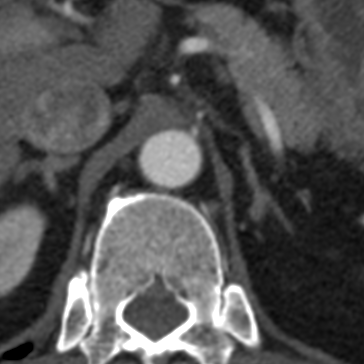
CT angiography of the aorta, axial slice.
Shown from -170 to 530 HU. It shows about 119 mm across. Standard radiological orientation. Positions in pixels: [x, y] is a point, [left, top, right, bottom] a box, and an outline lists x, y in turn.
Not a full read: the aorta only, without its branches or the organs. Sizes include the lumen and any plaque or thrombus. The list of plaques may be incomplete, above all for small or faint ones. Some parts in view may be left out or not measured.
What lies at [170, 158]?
Contrast-filled lumen of the aorta.
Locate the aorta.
[140, 131, 199, 186].
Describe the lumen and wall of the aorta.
Contrast-filled lumen: about 320 HU.
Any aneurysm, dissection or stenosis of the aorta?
Not aneurysmal, dissected or narrowed.
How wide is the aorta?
About 19 mm across.